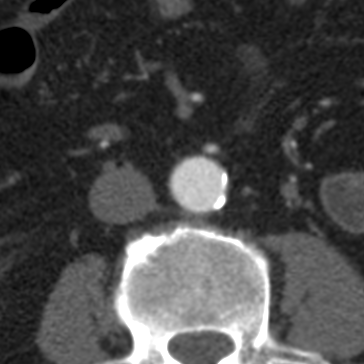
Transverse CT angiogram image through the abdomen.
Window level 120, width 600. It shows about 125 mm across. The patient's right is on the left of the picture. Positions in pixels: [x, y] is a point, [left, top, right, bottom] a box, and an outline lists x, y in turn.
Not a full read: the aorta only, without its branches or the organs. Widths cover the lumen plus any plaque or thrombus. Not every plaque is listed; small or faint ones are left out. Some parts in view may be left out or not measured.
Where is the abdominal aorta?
[171, 157, 227, 212].
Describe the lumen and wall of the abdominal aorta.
Contrast-filled lumen: near 280 HU. Calcified plaque: [220, 203], along the left posterior wall; [224, 178], along the left wall.
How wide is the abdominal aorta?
Measuring 21 by 19 mm.
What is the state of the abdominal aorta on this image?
No aneurysm, dissection or stenosis.